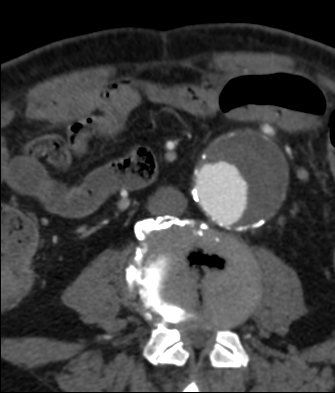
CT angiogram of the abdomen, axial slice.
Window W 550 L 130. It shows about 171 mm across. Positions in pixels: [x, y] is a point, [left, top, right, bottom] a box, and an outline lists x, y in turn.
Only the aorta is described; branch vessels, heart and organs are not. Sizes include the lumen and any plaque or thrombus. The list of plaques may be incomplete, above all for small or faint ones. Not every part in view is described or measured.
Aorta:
Abdominal aorta outline [240, 131, 261, 135, 275, 145, 286, 165, 286, 186, 277, 207, 261, 222, 250, 226, 227, 228, 214, 222, 202, 206, 190, 197, 189, 186, 195, 177, 195, 169, 198, 165, 197, 154, 222, 136]: aneurysmal dilatation, about 49 mm across. Contrast-filled lumen: [221, 191], on the right posterior side, near 270 HU. Non-calcified plaque or thrombus: [260, 164], on the left anterior side, near 40 HU. Wall calcification: [195, 198], on the right side.
Impression:
Aneurysm of the abdominal aorta. Calcified plaque and non-calcified plaque or thrombus.